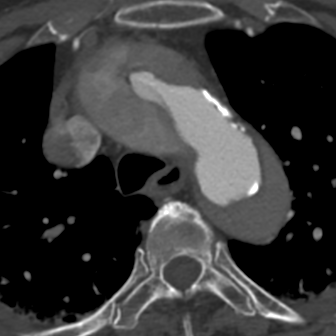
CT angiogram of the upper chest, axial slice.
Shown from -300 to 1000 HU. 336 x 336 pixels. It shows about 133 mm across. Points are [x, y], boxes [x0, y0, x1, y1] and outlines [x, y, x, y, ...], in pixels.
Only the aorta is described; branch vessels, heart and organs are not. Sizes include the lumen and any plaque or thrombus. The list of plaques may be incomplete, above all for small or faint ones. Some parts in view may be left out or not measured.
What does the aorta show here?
Aortic arch outline [121, 43, 153, 46, 184, 58, 198, 79, 247, 126, 252, 140, 276, 158, 288, 182, 289, 213, 275, 235, 247, 242, 216, 221, 204, 206, 191, 152, 150, 152, 130, 147, 97, 124, 80, 97, 80, 77, 106, 50]: dissection, seen along its length, about 40 mm in width. True lumen: outline [141, 70, 151, 70, 164, 82, 199, 88, 219, 114, 230, 118, 234, 129, 238, 127, 252, 138, 260, 177, 255, 174, 247, 185, 248, 198, 219, 206, 201, 193, 194, 172, 195, 151, 184, 145, 164, 108, 143, 101, 131, 89, 129, 74], about 530 HU. False lumen: [113, 94]; [258, 217]. Wall calcification: [224, 111]; [255, 188]; [256, 183].